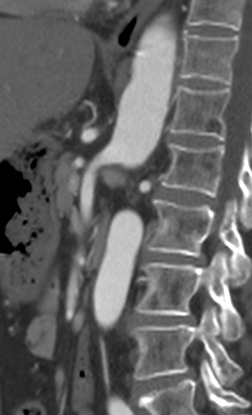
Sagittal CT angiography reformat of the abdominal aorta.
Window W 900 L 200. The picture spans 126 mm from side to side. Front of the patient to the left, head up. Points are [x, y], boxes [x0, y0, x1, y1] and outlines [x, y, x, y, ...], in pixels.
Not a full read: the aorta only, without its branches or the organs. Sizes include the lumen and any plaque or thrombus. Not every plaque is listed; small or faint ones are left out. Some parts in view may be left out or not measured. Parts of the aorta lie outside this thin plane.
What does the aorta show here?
Aorta from the diaphragm to the abdominal part outline [155, 26, 177, 31, 166, 112, 150, 152, 138, 164, 125, 165, 114, 162, 111, 140, 118, 124, 122, 95, 134, 74, 129, 69, 132, 59, 137, 56, 134, 45, 144, 30]: not aneurysmal, dissected or narrowed, up to about 23 mm wide on this picture. Non-calcified wall material: [138, 46].
Abdominal aorta outline [122, 212, 131, 212, 138, 217, 141, 223, 141, 239, 135, 251, 122, 307, 116, 318, 109, 325, 104, 325, 99, 322, 95, 314, 94, 292, 107, 249, 112, 221]: no aneurysm, dissection or stenosis, up to about 16 mm wide on this picture.